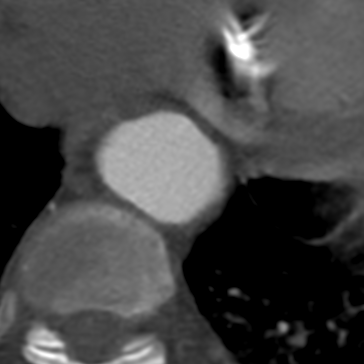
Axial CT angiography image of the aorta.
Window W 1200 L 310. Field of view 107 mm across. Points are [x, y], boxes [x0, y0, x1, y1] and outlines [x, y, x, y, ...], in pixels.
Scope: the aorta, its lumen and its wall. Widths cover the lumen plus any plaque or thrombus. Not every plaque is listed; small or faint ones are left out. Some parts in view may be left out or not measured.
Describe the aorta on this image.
[{"segment": "aorta", "location": "[98, 112, 223, 223]", "finding": "wider than usual", "size": "short axis about 31 mm (oblique cut)"}]